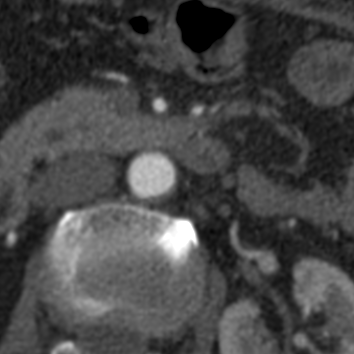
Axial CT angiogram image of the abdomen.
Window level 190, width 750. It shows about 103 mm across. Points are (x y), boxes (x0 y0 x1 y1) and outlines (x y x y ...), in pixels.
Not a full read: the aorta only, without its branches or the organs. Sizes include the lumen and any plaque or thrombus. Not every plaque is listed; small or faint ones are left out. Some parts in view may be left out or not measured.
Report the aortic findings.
Abdominal aorta (129 153 177 200): single lumen, without aneurysm or stenosis, measuring 15 by 13 mm.